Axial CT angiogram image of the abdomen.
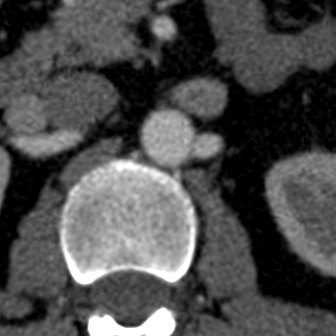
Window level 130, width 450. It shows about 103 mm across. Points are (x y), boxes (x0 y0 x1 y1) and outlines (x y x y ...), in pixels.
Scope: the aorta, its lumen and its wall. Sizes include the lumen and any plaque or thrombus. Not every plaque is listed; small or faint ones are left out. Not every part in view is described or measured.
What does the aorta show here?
Abdominal aorta (142 111 194 165): not aneurysmal, dissected or narrowed, 17 x 16 mm.